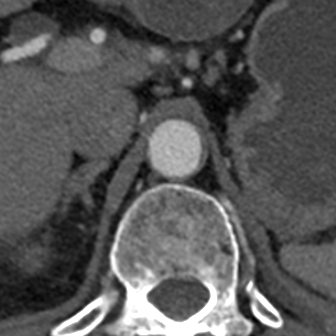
Axial CT angiography image of the aorta.
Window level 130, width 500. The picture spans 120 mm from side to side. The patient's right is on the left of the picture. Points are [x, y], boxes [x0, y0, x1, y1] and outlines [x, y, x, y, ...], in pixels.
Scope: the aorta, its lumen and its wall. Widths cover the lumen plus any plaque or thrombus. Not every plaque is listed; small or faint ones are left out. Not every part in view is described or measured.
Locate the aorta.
[150, 120, 207, 179].
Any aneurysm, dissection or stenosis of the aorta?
Not aneurysmal, dissected or narrowed.
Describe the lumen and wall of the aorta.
Contrast-filled lumen: near 220 HU. Non-calcified plaque or thrombus: [204, 152], on the left side, near 60 HU.
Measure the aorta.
About 21 mm across.